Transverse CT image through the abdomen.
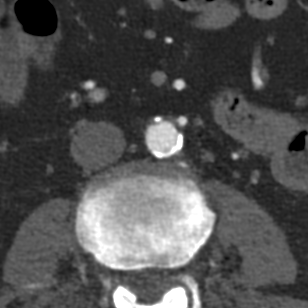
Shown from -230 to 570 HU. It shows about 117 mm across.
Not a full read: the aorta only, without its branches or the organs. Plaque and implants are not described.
In view: abdominal aorta.
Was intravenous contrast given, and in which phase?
This is an arterial-phase CT angiogram. The aortic blood measures about 410 HU.
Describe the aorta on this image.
No aneurysm or dissection.